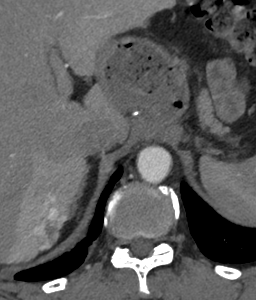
CT angiogram of the aorta, axial slice.
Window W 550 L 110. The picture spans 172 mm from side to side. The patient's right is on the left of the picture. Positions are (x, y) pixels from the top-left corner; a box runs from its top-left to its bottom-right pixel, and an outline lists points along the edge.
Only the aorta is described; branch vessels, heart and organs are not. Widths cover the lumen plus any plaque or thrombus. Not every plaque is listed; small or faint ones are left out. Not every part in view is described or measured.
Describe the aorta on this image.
Aorta (138, 147)-(172, 182): not aneurysmal, dissected or narrowed, about 24 mm across. Lumen: about 220 HU.